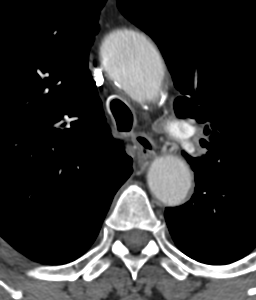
Axial CT angiogram image of the chest.
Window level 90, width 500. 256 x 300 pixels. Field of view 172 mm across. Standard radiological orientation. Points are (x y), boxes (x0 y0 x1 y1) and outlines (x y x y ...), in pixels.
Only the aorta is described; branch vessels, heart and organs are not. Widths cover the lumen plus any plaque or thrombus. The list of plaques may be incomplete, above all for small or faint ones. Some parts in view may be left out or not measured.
Findings:
Ascending aorta (100 30 164 105): borderline in width, below aneurysm size; no dissection or stenosis, about 37 mm wide, cut at a slant. Patent lumen: about 210 HU. Wall calcification: (116 83), along the right posterior wall; (163 98), along the left posterior wall.
Descending thoracic aorta (147 155 195 205): mildly dilated, about 33 mm across. Patent lumen: near 190 HU. Non-calcified plaque or thrombus: (191 190), on the left side.
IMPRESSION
Borderline calibre of the ascending aorta. Mild dilatation of the descending thoracic aorta. Atherosclerosis, with calcified plaque and non-calcified plaque or thrombus.